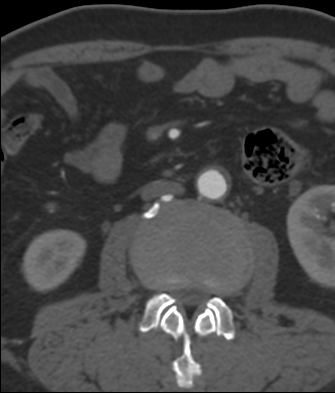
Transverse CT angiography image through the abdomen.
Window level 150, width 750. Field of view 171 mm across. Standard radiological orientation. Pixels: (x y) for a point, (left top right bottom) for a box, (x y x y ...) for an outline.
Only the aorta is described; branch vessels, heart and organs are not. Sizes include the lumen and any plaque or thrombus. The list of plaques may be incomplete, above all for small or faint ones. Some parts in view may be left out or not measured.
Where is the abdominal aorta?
(199 172 224 197).
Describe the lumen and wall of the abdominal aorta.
Lumen: about 300 HU.
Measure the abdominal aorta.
About 14 mm across.
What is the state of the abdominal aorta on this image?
No aneurysm, dissection or stenosis.